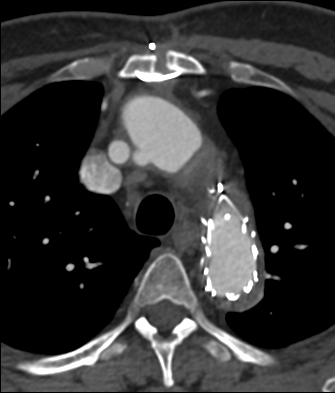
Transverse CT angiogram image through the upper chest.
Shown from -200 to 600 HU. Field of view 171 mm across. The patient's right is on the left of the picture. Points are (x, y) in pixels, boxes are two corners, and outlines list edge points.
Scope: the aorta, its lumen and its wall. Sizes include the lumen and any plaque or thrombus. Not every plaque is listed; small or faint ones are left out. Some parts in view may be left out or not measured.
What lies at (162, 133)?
Lumen of the aortic arch.
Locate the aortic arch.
Outline (143, 96) (159, 97) (177, 107) (220, 149) (224, 172) (252, 206) (254, 230) (262, 255) (262, 282) (260, 296) (251, 304) (224, 308) (212, 297) (204, 247) (206, 220) (200, 205) (173, 173) (151, 163) (138, 162) (134, 143) (124, 126) (123, 109) (135, 97).
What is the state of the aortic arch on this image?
Single lumen, without aneurysm or stenosis.
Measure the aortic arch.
Seen along its length, about 31 mm in width.
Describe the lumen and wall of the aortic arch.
Lumen: outline (143, 96) (159, 97) (177, 107) (192, 121) (201, 135) (201, 144) (177, 171) (168, 172) (151, 162) (146, 164) (138, 162) (135, 155) (137, 148) (124, 126) (123, 109) (135, 97); outline (221, 206) (231, 208) (240, 219) (241, 230) (247, 231) (255, 257) (256, 265) (251, 276) (235, 294) (227, 292) (223, 295) (211, 279) (214, 273) (210, 271) (212, 251) (208, 241) (215, 224) (212, 219). Non-calcified plaque or thrombus: outline (203, 136) (220, 149) (225, 180) (252, 206) (253, 230) (248, 230) (246, 215) (241, 219) (223, 203) (207, 220) (202, 207) (178, 181) (176, 172) (187, 162) (184, 172) (188, 172) (206, 155) (203, 150) (190, 159); outline (259, 254) (262, 255) (260, 296) (251, 304) (245, 302) (243, 307) (224, 308) (213, 298) (218, 292) (230, 301) (241, 301) (242, 291) (248, 293) (255, 289) (254, 283) (258, 281) (255, 259).